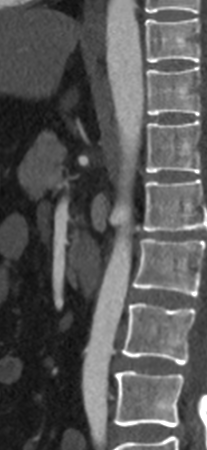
CT angiography of the abdomen, sagittal view.
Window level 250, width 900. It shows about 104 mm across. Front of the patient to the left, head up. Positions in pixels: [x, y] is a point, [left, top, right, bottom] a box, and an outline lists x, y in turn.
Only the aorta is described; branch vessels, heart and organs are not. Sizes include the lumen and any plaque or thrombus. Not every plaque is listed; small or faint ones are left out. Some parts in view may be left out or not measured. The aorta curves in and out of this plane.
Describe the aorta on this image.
Aorta from the descending thoracic part to the abdominal part outline [110, 0, 133, 0, 135, 4, 133, 14, 141, 49, 143, 108, 139, 145, 128, 190, 129, 273, 108, 361, 106, 416, 88, 417, 83, 393, 85, 350, 91, 338, 105, 271, 121, 228, 111, 215, 122, 193, 125, 158, 108, 74, 106, 36]: unremarkable, up to about 18 mm wide on this picture.